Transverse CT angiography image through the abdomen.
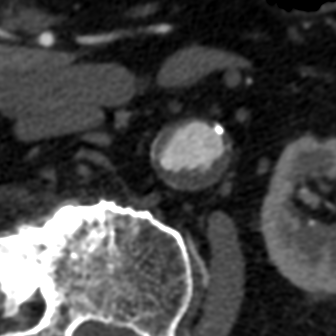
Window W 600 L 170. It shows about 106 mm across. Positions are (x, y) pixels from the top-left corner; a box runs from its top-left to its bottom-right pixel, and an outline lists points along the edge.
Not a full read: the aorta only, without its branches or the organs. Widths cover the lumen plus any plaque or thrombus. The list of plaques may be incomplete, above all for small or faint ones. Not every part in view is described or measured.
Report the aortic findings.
Abdominal aorta: (154, 119)-(228, 188)
- finding: not aneurysmal, dissected or narrowed
- size: diameter about 23 mm
- patent lumen: outline (191, 123) (204, 123) (219, 136) (221, 152) (208, 167) (184, 165) (179, 169) (165, 169) (161, 165) (163, 151) (176, 132), near 260 HU
- non-calcified plaque or thrombus: outline (176, 121) (185, 121) (186, 125) (175, 132) (156, 160) (156, 141), along the right anterior wall; outline (223, 148) (228, 149) (226, 166) (206, 186) (176, 186) (162, 174) (163, 170) (184, 167) (208, 168), on the posterior side
- wall calcification: (219, 130), along the left anterior wall